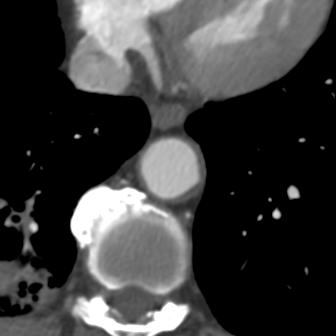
Axial CT angiography image of the chest.
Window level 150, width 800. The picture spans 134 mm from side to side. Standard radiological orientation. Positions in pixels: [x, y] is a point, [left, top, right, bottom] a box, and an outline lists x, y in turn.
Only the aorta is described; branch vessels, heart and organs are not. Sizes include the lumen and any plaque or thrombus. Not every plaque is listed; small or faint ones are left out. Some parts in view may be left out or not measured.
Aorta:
Descending thoracic aorta [137, 136, 202, 201]: not aneurysmal, dissected or narrowed, diameter about 26 mm. Lumen: outline [165, 139, 178, 139, 185, 143, 192, 150, 197, 165, 197, 180, 173, 197, 161, 197, 152, 192, 142, 173, 142, 160, 149, 148]. Non-calcified wall material: outline [159, 136, 165, 138, 152, 143, 141, 160, 141, 173, 149, 190, 146, 192, 137, 179, 137, 158, 144, 146], on the right side; outline [196, 182, 198, 186, 191, 194, 179, 201, 172, 200], on the left posterior side; [199, 161], on the left side.
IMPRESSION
No aneurysm, dissection or stenosis here. Non-calcified plaque or thrombus.